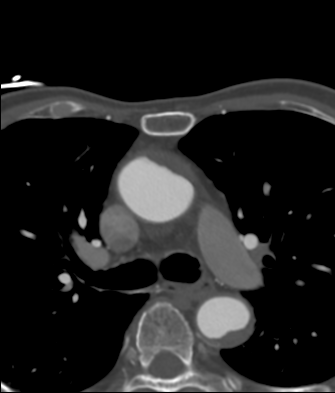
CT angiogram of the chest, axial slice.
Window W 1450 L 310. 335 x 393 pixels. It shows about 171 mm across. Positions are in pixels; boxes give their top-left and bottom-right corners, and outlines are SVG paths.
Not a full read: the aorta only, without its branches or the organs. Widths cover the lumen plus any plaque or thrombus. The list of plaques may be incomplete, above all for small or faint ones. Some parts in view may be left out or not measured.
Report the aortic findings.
Ascending aorta x1=118 y1=149 x2=193 y2=222: non-enhancing wall thickening beside the lumen, 39 x 37 mm. Wall thickening: outline M154 149L179 155L189 165L193 174V182L191 183L185 177L143 155V152Z, on the left anterior side.
Descending thoracic aorta x1=197 y1=295 x2=253 y2=347: non-enhancing wall thickening beside the lumen, diameter about 28 mm. Lumen: outline M218 296H228L240 300L248 309L249 319L240 329L230 330L217 338H210L200 331L197 324V313L205 301Z, 75% of the cross-section, about 620 HU. Wall thickening: (x=234, y=338), on the left posterior side.